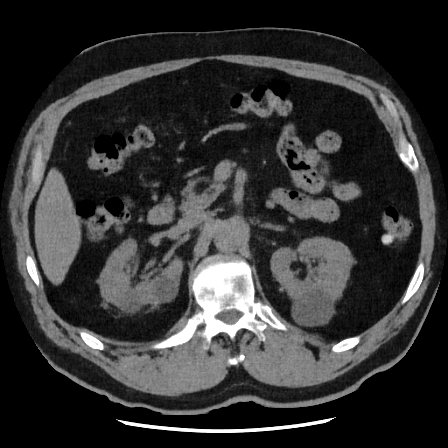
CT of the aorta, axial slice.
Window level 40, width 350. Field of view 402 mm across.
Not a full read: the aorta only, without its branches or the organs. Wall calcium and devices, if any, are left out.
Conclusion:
No intravenous contrast. The aortic blood measures about 50 HU. No significant aortic disease.